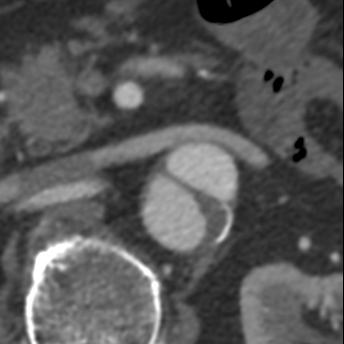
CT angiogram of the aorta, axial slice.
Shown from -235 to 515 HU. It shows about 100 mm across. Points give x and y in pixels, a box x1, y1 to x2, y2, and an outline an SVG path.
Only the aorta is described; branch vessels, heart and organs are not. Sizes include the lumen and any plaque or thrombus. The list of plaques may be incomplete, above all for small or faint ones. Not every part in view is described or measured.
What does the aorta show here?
Aorta outline M183 145H212L233 164V228L221 247L179 252L163 243L146 221V189Z: dissection, with two lumens, 33 x 26 mm. True lumen: outline M183 145H212L230 159L235 183L228 199L190 185L169 171V157Z, along the anterior wall, about 270 HU. False lumen: outline M160 178L190 195L205 221L203 235L191 247L181 249L163 243L146 221L144 207L151 198L153 182Z, along the right posterior wall, near 250 HU. Non-calcified wall material: outline M163 170L221 200L226 226L212 247L192 252L191 248L204 235L206 221L192 196L160 175Z, on the left posterior side, near 30 HU.